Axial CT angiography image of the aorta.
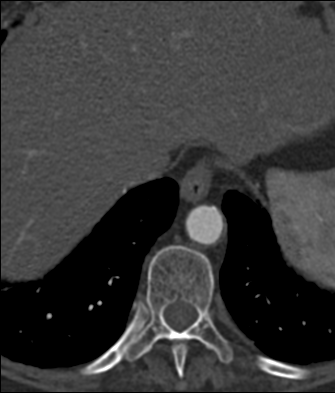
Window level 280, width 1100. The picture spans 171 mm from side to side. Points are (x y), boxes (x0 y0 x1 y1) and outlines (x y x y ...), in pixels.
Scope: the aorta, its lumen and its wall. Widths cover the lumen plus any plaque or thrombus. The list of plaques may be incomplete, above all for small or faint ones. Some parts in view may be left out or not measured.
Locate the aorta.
(183 203 227 248).
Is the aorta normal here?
No aneurysm, dissection or stenosis.
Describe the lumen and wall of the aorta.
Contrast-filled lumen: (204 224), near 410 HU. Non-calcified plaque or thrombus: (220 239), on the left posterior side.
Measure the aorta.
Diameter about 23 mm.